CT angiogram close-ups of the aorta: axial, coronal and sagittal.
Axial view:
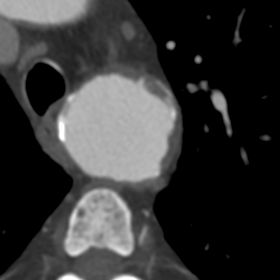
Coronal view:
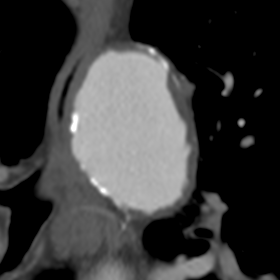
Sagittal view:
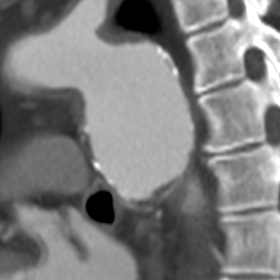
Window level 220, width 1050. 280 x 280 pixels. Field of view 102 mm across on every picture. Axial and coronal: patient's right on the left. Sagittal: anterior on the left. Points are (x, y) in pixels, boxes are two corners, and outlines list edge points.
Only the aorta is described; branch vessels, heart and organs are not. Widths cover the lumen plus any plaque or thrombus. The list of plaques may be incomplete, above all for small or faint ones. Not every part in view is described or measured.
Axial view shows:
Ascending aorta (0, 0)-(84, 21): single lumen, without aneurysm or stenosis, partly outside the picture.
Descending aorta (57, 76)-(176, 183): aneurysm, 43 x 38 mm. Wall calcification: (61, 127), along the right wall.
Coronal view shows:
Descending aorta (70, 45)-(187, 212): aneurysm, greatest width here about 41 mm. Wall calcification: (73, 127); (103, 190).
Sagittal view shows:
Aortic arch (9, 5)-(98, 87): single lumen, without aneurysm or stenosis, only partly in this plane.
Aorta from the arch to the descending thoracic part (80, 33)-(195, 203): aneurysm, greatest width here about 38 mm. Wall calcification: (97, 165); (175, 72).
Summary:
Aneurysm of the aortic arch and descending aorta. Calcified plaque.